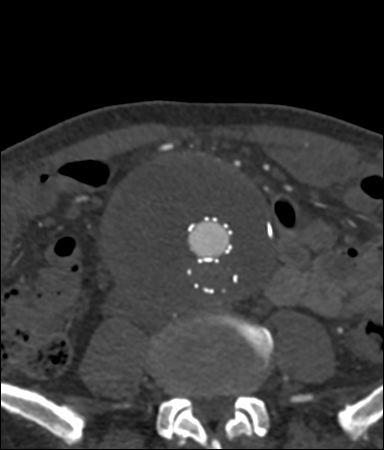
Axial CT angiogram image of the abdomen.
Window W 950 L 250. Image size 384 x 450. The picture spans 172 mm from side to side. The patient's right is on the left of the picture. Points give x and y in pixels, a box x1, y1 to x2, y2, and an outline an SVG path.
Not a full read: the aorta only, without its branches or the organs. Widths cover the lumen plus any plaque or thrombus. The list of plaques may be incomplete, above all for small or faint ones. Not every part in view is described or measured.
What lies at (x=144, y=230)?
Non-calcified wall material in the abdominal aorta.
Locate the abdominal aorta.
x1=101 y1=152 x2=273 y2=303.
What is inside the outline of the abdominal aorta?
Lumen: (x=207, y=237), on the left side. Non-calcified wall material: (x=144, y=230), nearly circumferential, about 30 HU. Calcified plaque: (x=269, y=228), on the left side. A stent is in place; its struts show as bright spots around the lumen.
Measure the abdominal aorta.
79 x 68 mm.
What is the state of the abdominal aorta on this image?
Aneurysmal dilatation.